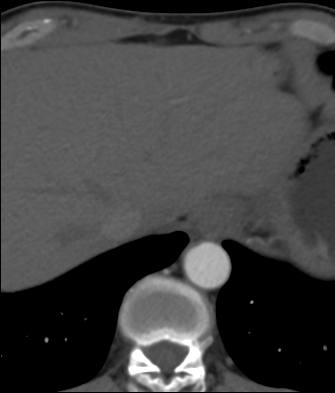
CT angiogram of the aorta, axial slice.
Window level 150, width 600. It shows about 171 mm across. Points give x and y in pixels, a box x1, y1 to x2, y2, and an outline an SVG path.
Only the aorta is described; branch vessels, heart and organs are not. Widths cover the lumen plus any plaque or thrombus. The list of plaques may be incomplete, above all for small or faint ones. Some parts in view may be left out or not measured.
Findings:
Aorta x1=186 y1=244 x2=227 y2=286: unremarkable, measuring 22 by 22 mm.
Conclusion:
Normal aorta here.